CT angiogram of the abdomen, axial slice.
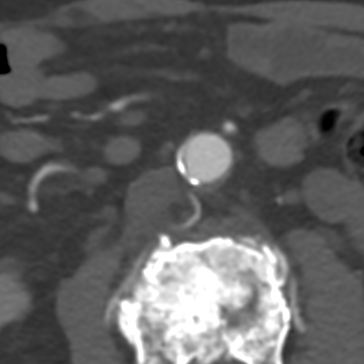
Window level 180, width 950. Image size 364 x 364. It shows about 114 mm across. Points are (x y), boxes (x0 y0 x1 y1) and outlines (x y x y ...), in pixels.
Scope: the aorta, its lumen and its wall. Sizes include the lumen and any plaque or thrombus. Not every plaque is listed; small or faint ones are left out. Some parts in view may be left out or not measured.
Aorta:
Abdominal aorta (175 135 229 185): no aneurysm, dissection or stenosis, 18 x 15 mm. Contrast-filled lumen: near 370 HU. Wall calcification: (194 181), along the right posterior wall.
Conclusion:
No aneurysm, dissection or stenosis here. Atherosclerosis, with aortic wall calcification.